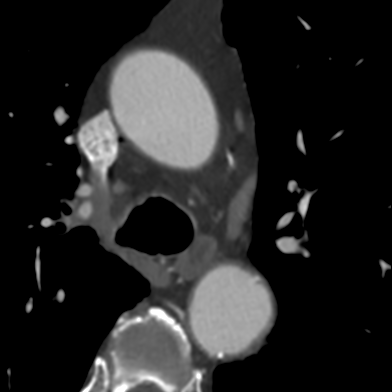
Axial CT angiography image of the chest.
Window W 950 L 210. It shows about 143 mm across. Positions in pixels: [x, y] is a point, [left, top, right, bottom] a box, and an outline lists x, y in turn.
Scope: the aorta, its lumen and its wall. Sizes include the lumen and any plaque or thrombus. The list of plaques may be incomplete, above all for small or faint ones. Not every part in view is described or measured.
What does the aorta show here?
Ascending aorta: outline [138, 52, 162, 52, 182, 61, 207, 91, 214, 109, 216, 136, 209, 155, 197, 165, 173, 165, 158, 160, 129, 138, 117, 122, 112, 104, 114, 76, 119, 66]
- finding: no aneurysm, dissection or stenosis
- size: short axis about 33 mm (oblique cut)
- patent lumen: about 370 HU
Descending thoracic aorta: outline [217, 268, 250, 271, 260, 279, 269, 301, 269, 316, 264, 327, 243, 348, 225, 355, 210, 353, 195, 337, 191, 327, 195, 290, 202, 279]
- finding: single lumen, without aneurysm or stenosis
- size: about 30 mm across
- wall calcification: [220, 354], along the posterior wall